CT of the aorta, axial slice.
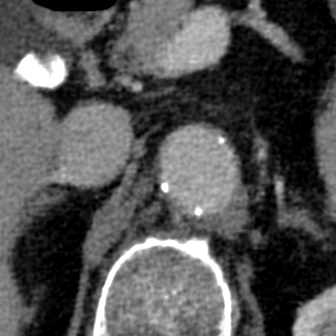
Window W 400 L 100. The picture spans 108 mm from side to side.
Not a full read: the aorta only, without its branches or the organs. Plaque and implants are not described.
Contrast-enhanced, venous phase. Attenuation in the aorta is near 150 HU.